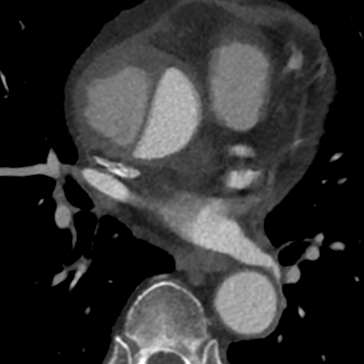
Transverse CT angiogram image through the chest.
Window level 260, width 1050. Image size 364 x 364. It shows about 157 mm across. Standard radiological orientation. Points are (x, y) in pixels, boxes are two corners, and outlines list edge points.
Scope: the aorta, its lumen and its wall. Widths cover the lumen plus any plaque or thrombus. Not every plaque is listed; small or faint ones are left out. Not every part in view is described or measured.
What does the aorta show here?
Ascending aorta (77, 45)-(199, 159): dissection, with two lumens, 55 x 44 mm. True lumen: (173, 116), along the left posterior wall. False lumen: outline (124, 67) (140, 68) (150, 83) (145, 93) (136, 137) (125, 146) (117, 144) (112, 141) (111, 136) (93, 128) (85, 115) (88, 89) (95, 87) (95, 81) (103, 81), on the right side, near 240 HU. Non-calcified wall material: outline (118, 45) (146, 48) (156, 53) (168, 65) (167, 69) (162, 70) (151, 95) (150, 107) (143, 125) (141, 117) (151, 83) (140, 67) (124, 66) (103, 80) (95, 80) (92, 86) (86, 89) (86, 109) (82, 112) (77, 104) (77, 86) (85, 67) (99, 53), along the right anterior wall, about 50 HU.
Descending thoracic aorta (216, 272)-(276, 334): not aneurysmal, dissected or narrowed, diameter about 27 mm.
The ascending aorta is involved: Stanford type A.